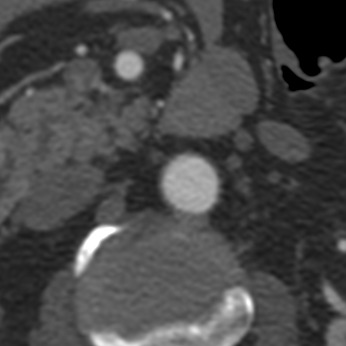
CT angiography of the abdomen, axial slice.
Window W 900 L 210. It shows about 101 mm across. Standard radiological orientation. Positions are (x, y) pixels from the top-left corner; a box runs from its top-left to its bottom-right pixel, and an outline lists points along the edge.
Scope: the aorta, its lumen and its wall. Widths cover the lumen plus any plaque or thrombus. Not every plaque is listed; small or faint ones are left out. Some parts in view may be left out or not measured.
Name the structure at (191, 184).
Lumen of the abdominal aorta.
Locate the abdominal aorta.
(166, 158)-(216, 210).
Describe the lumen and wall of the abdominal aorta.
Lumen: near 360 HU.
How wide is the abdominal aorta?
Diameter about 15 mm.
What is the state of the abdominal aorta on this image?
Not aneurysmal, dissected or narrowed.